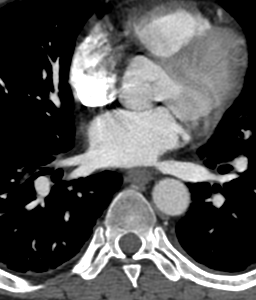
Axial CT angiography image of the chest.
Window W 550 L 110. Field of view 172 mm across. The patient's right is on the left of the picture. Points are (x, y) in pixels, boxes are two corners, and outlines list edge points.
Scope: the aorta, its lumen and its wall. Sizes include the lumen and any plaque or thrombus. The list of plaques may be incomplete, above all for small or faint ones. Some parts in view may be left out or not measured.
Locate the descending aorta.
(154, 179)-(187, 213).
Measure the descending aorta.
Measuring 24 by 22 mm.
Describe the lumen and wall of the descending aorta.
Lumen: about 220 HU.
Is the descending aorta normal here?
Normal.